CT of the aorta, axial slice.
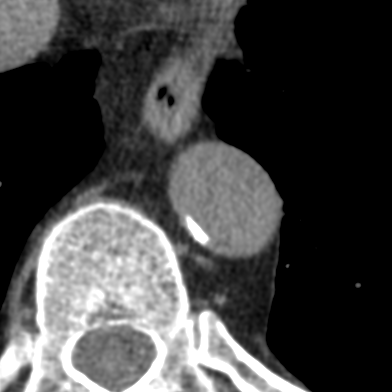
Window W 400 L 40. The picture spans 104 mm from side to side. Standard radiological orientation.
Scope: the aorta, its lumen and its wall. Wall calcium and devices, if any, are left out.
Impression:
Non-contrast CT. The aortic blood measures about 50 HU. No aortic aneurysm.